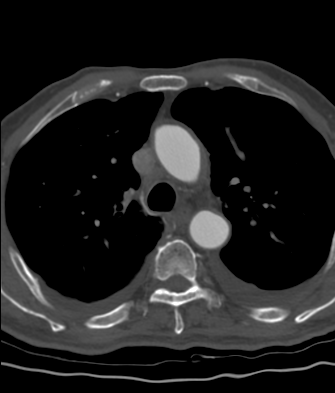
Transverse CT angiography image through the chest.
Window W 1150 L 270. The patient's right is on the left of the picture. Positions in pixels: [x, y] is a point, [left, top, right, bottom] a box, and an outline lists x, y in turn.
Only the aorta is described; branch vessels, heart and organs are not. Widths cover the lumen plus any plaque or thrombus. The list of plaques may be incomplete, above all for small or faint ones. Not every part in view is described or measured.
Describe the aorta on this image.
Ascending aorta [155, 124, 205, 181]: single lumen, without aneurysm or stenosis. Non-calcified wall material: [202, 167], on the left posterior side, near 60 HU.
Descending aorta [189, 210, 228, 248]: no aneurysm, dissection or stenosis. Lumen: near 470 HU.